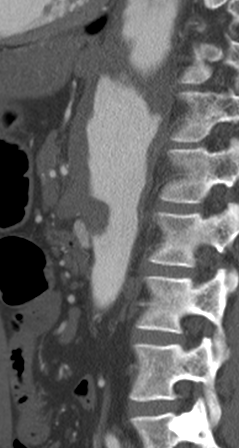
Sagittal CT angiogram reformat of the abdominal aorta.
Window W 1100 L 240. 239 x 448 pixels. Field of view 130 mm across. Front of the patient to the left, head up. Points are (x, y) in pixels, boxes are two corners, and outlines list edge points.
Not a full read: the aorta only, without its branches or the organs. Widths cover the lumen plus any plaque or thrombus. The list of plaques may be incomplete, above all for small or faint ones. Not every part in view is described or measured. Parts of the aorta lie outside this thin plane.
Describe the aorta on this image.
Aorta from the descending thoracic part to the abdominal part outline (126, 0) (180, 0) (161, 118) (165, 121) (160, 125) (163, 135) (130, 250) (90, 236) (82, 212) (71, 198) (73, 181) (69, 176) (70, 148) (79, 122) (75, 120) (97, 85) (105, 49) (115, 36): aneurysmal, up to about 46 mm wide on this picture. Lumen: outline (102, 76) (133, 88) (146, 103) (148, 113) (159, 116) (156, 131) (144, 154) (144, 184) (138, 194) (136, 231) (130, 248) (99, 239) (107, 231) (110, 207) (91, 192) (86, 128) (94, 115) (95, 93); outline (129, 0) (176, 0) (177, 2) (169, 33) (169, 49) (164, 52) (161, 61) (153, 69) (147, 71) (137, 69) (132, 63) (130, 56) (133, 46) (122, 32) (125, 24) (124, 11) (130, 3). Non-calcified plaque or thrombus: (95, 213); (118, 63); (155, 146).
Abdominal aorta outline (94, 238) (130, 251) (121, 285) (113, 299) (107, 304) (97, 302) (93, 290) (92, 271) (96, 260): no aneurysm, dissection or stenosis, only partly in this plane.